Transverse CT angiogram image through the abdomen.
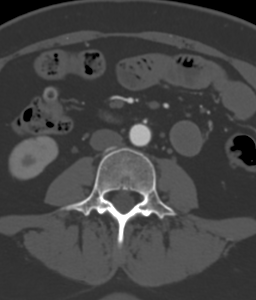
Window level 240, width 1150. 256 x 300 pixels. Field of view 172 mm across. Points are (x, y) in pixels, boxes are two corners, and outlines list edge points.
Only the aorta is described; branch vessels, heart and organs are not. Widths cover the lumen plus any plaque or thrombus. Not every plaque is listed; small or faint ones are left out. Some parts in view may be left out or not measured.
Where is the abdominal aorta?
(130, 124)-(150, 145).
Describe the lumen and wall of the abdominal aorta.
Contrast-filled lumen: about 480 HU.
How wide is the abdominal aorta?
15 x 14 mm.
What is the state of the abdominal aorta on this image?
Single lumen, without aneurysm or stenosis.